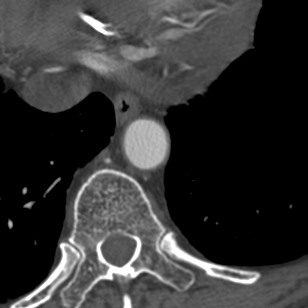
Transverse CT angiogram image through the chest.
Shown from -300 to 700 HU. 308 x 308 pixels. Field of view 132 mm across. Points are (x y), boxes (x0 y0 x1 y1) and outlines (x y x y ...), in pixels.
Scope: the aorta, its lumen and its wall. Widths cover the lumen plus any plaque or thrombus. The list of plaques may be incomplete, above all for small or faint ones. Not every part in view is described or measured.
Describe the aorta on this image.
[{"segment": "descending thoracic aorta", "location": "outline (140 115 155 116 166 127 169 135 168 157 152 170 137 168 129 162 123 151 125 127 131 119)", "finding": "not aneurysmal, dissected or narrowed", "size": "measuring 24 by 20 mm"}]